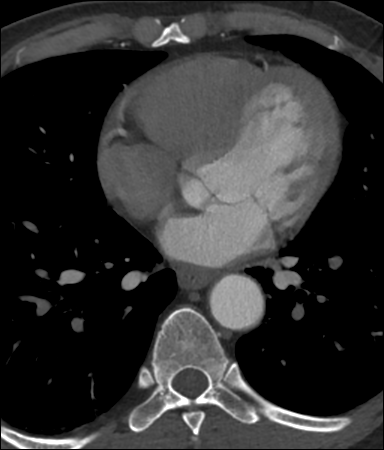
Transverse CT angiography image through the chest.
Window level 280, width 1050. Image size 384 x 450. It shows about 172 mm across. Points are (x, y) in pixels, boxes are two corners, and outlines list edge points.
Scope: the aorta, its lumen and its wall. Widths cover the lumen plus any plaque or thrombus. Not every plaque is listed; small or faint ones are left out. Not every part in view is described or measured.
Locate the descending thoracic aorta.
(210, 275)-(261, 329).
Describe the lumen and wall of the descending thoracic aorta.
Lumen: near 420 HU.
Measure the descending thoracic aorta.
Measuring 25 by 23 mm.
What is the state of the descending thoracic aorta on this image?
Not aneurysmal, dissected or narrowed.